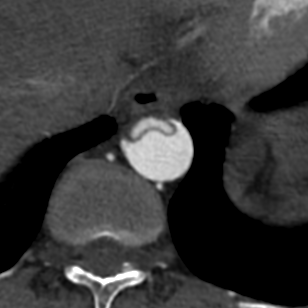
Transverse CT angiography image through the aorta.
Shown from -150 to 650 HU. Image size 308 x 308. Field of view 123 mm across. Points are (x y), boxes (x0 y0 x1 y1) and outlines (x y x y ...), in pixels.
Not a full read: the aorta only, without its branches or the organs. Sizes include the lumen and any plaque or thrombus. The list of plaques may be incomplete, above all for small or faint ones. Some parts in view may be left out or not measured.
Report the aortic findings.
Aorta outline (143 120 178 121 185 128 192 143 192 156 182 174 172 179 155 181 143 176 129 162 122 142): dissection, diameter about 26 mm. True lumen: outline (143 120 165 121 172 132 168 134 162 129 151 127 134 137 134 128), on the anterior side, near 420 HU. False lumen: (163 158), about 480 HU.